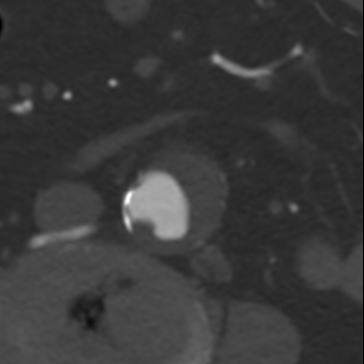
Transverse CT angiography image through the abdomen.
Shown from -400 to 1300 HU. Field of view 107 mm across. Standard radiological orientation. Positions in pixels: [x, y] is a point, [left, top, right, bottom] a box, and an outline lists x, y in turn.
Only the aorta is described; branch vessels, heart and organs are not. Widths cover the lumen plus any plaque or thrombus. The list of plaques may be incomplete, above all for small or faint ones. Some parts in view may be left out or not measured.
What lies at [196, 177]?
Non-calcified wall material in the abdominal aorta.
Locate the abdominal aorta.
[122, 148, 224, 252].
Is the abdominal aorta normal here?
Aneurysmal dilatation.
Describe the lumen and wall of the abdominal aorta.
Contrast-filled lumen: outline [147, 171, 173, 175, 183, 190, 190, 214, 187, 233, 182, 238, 161, 240, 152, 233, 148, 222, 131, 222, 138, 210, 134, 201, 138, 180], on the right posterior side. Non-calcified wall material: outline [173, 148, 192, 148, 210, 157, 215, 162, 212, 169, 224, 190, 224, 199, 219, 201, 217, 222, 207, 234, 175, 252, 155, 252, 132, 238, 136, 223, 148, 223, 151, 233, 161, 241, 182, 239, 191, 226, 191, 204, 175, 176, 146, 168, 154, 157], along the left wall, about 40 HU. Wall calcification: [127, 199], along the right wall; [127, 221], on the right posterior side.
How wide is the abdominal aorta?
33 x 27 mm.